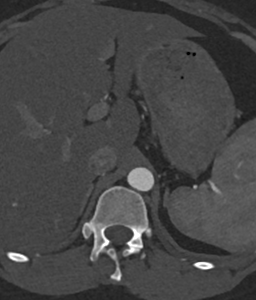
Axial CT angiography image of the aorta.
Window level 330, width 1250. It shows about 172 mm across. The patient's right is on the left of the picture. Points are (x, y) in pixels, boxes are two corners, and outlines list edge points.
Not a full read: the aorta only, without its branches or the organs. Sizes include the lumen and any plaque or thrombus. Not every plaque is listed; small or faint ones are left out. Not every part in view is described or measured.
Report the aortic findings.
Aorta outline (137, 168) (143, 168) (151, 174) (152, 183) (148, 189) (139, 189) (129, 182) (129, 174): unremarkable, measuring 17 by 14 mm.